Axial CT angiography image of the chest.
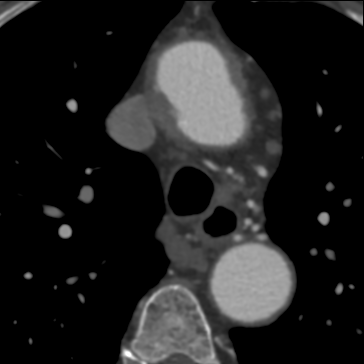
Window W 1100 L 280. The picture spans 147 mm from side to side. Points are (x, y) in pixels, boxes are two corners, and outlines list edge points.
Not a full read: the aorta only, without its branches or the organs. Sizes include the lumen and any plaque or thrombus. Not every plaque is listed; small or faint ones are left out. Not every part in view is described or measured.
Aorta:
Ascending aorta (144, 38)-(252, 147): mild dilatation, about 40 mm wide, cut at a slant. Lumen: (198, 85). Non-calcified wall material: (160, 108), on the right side; (239, 80), along the left wall.
Descending aorta (211, 243)-(290, 322): mildly dilated, diameter about 32 mm. Lumen: about 430 HU.
Summary:
Mild dilatation of the ascending aorta and descending aorta. Atherosclerosis, with non-calcified plaque or thrombus.